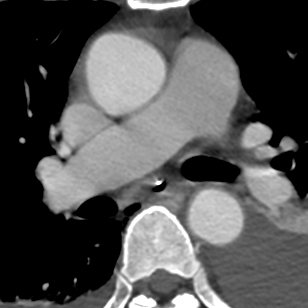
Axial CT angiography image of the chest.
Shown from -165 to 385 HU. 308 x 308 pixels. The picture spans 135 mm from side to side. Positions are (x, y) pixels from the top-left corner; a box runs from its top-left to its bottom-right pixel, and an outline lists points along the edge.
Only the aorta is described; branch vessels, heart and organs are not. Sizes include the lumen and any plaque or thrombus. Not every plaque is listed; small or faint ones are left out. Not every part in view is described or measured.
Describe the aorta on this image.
Ascending aorta (86, 34)-(165, 114): borderline calibre; not dissected or narrowed, diameter about 35 mm.
Descending aorta (189, 189)-(243, 243): not aneurysmal, dissected or narrowed, measuring 25 by 23 mm.